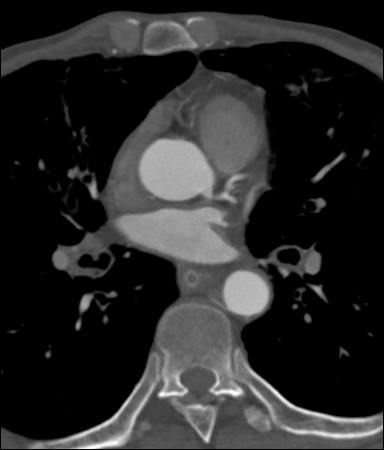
CT angiography of the chest, axial slice.
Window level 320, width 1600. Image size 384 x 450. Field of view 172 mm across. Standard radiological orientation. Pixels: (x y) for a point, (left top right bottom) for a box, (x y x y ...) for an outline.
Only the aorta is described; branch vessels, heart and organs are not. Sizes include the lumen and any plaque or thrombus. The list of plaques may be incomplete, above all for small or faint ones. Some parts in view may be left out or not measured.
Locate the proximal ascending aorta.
Outline (161 138 189 141 204 154 207 159 207 185 198 194 183 200 168 200 154 195 141 182 138 174 140 157 151 143).
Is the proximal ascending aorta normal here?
Single lumen, without aneurysm or stenosis.
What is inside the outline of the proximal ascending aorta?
Patent lumen: near 600 HU.
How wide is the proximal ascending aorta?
Measuring 32 by 28 mm.
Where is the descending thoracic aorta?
Outline (237 270 257 273 269 288 266 305 257 314 237 314 225 306 222 296 224 283 227 277).
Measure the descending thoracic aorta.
About 21 mm across.
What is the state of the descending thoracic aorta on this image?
Single lumen, without aneurysm or stenosis.
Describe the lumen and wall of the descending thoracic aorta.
Patent lumen: about 660 HU.